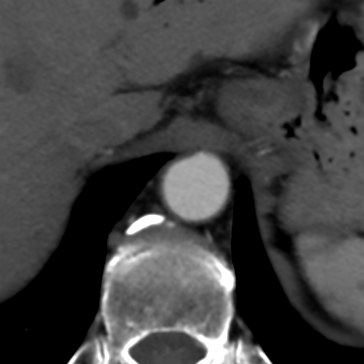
Transverse CT angiogram image through the aorta.
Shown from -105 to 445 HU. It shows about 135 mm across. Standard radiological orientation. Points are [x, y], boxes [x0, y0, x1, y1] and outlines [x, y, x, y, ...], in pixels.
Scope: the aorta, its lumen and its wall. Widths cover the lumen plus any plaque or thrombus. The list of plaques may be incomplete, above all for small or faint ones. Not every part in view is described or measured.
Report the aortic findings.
[{"segment": "aorta", "location": "outline [184, 157, 217, 157, 228, 175, 226, 199, 221, 208, 207, 218, 184, 219, 175, 214, 164, 199, 164, 175, 173, 163]", "finding": "not aneurysmal, dissected or narrowed", "size": "about 24 mm across"}]